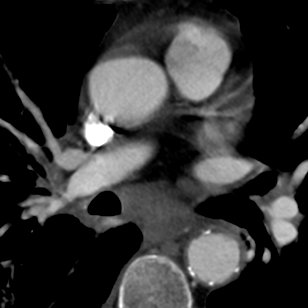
Transverse CT angiogram image through the chest.
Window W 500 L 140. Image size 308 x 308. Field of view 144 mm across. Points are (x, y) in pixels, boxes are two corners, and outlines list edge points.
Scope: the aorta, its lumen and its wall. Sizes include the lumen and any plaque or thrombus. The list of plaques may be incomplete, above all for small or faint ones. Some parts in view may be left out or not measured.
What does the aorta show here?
Proximal ascending aorta outline (115, 50) (133, 50) (148, 54) (163, 64) (166, 73) (164, 100) (160, 109) (147, 122) (131, 123) (126, 120) (91, 118) (94, 107) (91, 98) (92, 71) (103, 53): borderline calibre; not dissected or narrowed, diameter about 36 mm. Lumen: about 220 HU.
Descending thoracic aorta outline (208, 228) (224, 229) (235, 235) (245, 253) (245, 263) (240, 274) (230, 284) (220, 288) (208, 288) (198, 284) (188, 274) (184, 264) (184, 252) (188, 242) (201, 229): no aneurysm, dissection or stenosis, measuring 29 by 28 mm. Lumen: (214, 257). Non-calcified plaque or thrombus: (216, 231), on the anterior side; outline (233, 272) (239, 272) (237, 278) (230, 284) (217, 288) (217, 282) (229, 278), on the left posterior side; outline (238, 244) (242, 245) (245, 253) (243, 267) (238, 265) (240, 259), on the left side. Wall calcification: (192, 273), along the right posterior wall; (211, 283), on the posterior side.